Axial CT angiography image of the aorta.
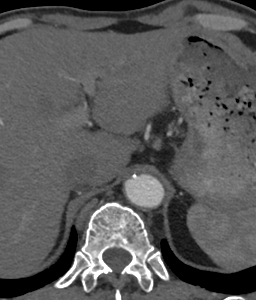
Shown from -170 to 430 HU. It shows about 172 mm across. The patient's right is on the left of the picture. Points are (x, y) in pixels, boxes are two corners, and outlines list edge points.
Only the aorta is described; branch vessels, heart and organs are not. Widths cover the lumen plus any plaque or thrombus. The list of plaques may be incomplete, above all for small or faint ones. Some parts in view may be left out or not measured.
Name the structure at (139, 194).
Patent lumen of the aorta.
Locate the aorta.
(126, 176)-(162, 205).
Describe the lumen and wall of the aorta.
Patent lumen: about 230 HU.
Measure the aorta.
About 20 mm wide, cut at a slant.
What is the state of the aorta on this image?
Single lumen, without aneurysm or stenosis.